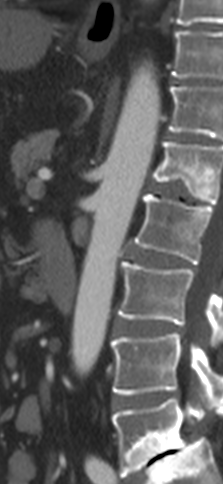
CT angiogram of the abdomen, sagittal view.
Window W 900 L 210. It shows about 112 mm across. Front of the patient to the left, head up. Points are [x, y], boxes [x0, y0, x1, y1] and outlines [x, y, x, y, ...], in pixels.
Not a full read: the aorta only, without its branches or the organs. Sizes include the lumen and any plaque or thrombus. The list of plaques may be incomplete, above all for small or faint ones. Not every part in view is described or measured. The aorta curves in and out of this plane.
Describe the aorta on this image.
Aorta from the diaphragm to the abdominal part outline [142, 72, 147, 72, 153, 82, 157, 102, 149, 160, 117, 249, 103, 336, 90, 365, 80, 368, 73, 352, 75, 319, 96, 223, 95, 199, 104, 181, 103, 164, 108, 161, 127, 100]: not aneurysmal, dissected or narrowed, greatest width here about 20 mm.